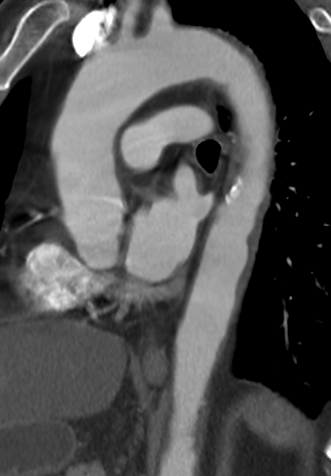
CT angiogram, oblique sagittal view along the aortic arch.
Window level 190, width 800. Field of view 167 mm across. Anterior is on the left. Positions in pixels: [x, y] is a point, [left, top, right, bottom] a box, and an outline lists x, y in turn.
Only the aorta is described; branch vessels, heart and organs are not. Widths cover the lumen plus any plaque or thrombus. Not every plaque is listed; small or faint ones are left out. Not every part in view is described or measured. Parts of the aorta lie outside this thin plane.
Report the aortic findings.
Aorta from the ascending part to the descending thoracic part [52, 28, 271, 475]: no dissection or stenosis seen; the true width is hard to judge on this cut, up to about 34 mm wide on this picture. Non-calcified wall material: [199, 408]; outline [239, 140, 245, 140, 249, 150, 247, 169, 243, 177, 235, 176, 233, 183, 228, 187, 227, 180, 230, 178, 233, 157, 238, 149]; outline [261, 201, 265, 202, 266, 206, 261, 215, 252, 257, 247, 263, 246, 279, 239, 289, 238, 297, 235, 298, 236, 282, 247, 257, 246, 236, 253, 227, 256, 209]. Wall calcification: [234, 188].